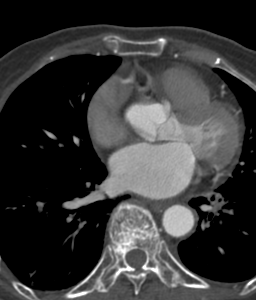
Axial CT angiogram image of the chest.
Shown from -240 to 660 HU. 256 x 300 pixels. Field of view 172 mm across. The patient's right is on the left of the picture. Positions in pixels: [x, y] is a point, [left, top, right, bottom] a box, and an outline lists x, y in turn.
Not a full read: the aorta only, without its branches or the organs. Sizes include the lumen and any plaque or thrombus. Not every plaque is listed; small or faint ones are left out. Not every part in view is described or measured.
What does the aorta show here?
Descending thoracic aorta outline [173, 205, 184, 206, 188, 208, 193, 215, 193, 225, 184, 235, 173, 236, 165, 231, 162, 224, 164, 212]: not aneurysmal, dissected or narrowed, diameter about 22 mm. Contrast-filled lumen: about 440 HU.